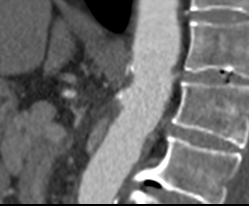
CT angiography of the abdomen, sagittal view.
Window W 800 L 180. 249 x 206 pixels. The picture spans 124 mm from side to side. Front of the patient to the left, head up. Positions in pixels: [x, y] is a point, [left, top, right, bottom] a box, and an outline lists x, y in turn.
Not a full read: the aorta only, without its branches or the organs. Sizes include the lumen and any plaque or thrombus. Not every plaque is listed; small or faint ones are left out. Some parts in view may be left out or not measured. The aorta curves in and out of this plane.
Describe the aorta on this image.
Aorta from the descending thoracic part to the abdominal part outline [140, 0, 177, 1, 178, 52, 156, 134, 143, 161, 122, 179, 120, 202, 72, 203, 77, 183, 124, 107, 116, 94, 134, 81, 124, 69, 134, 59]: no aneurysm, dissection or stenosis, up to about 22 mm wide on this picture. Non-calcified plaque or thrombus: [148, 137]. Wall calcification: [115, 202]; [120, 96]; [132, 68].